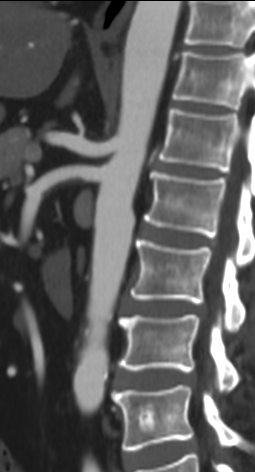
Sagittal CT angiography reformat of the abdominal aorta.
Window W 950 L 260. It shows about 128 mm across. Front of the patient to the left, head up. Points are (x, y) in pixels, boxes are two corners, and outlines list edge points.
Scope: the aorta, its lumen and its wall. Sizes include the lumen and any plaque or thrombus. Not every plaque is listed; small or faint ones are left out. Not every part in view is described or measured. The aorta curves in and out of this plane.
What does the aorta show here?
Aorta from the descending thoracic part to the abdominal part outline (138, 1) (181, 3) (136, 184) (137, 192) (131, 203) (134, 224) (130, 246) (103, 341) (111, 364) (101, 408) (82, 411) (72, 391) (72, 375) (83, 320) (89, 318) (95, 241) (91, 223) (96, 211) (101, 163) (110, 156) (111, 138) (118, 131) (125, 43): single lumen, without aneurysm or stenosis, up to about 22 mm wide on this picture. Non-calcified wall material: outline (80, 334) (85, 336) (86, 344) (75, 365) (73, 357) (81, 341); (85, 323).